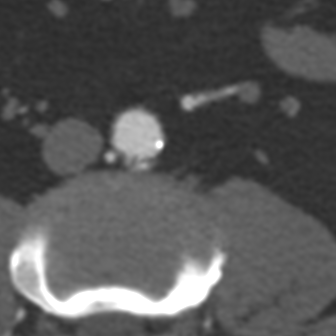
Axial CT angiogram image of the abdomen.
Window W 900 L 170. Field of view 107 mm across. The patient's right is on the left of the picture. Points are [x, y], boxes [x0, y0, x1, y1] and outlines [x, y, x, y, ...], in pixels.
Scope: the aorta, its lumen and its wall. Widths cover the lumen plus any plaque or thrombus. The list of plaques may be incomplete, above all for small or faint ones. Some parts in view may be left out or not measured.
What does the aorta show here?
Abdominal aorta [115, 111, 162, 163]: no aneurysm, dissection or stenosis, measuring 17 by 15 mm. Calcified plaque: [159, 144], along the left wall.